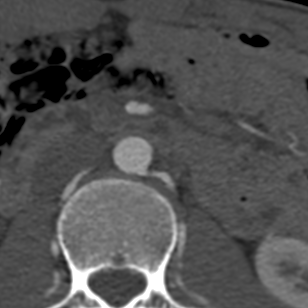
CT angiography of the abdomen, axial slice.
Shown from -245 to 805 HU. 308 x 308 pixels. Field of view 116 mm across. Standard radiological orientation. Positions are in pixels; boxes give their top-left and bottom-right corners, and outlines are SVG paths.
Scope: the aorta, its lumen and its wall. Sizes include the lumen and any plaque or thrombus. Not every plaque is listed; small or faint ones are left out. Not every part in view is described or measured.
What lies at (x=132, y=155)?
Lumen of the abdominal aorta.
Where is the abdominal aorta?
x1=114 y1=137 x2=150 y2=171.
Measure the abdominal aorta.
14 x 13 mm.
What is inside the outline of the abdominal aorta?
Lumen: about 370 HU.
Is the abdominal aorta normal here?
Normal.